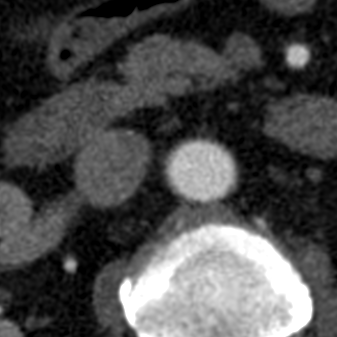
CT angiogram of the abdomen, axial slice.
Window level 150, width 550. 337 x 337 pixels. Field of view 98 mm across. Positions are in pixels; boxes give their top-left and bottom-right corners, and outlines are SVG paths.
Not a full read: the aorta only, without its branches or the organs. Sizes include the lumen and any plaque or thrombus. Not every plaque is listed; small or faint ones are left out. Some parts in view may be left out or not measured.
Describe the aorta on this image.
Abdominal aorta x1=168 y1=143 x2=234 y2=199: single lumen, without aneurysm or stenosis, 19 x 17 mm.